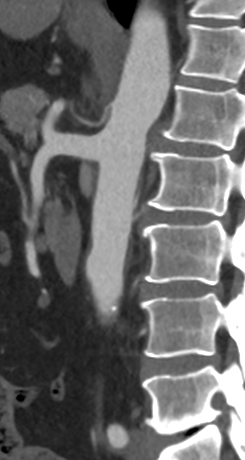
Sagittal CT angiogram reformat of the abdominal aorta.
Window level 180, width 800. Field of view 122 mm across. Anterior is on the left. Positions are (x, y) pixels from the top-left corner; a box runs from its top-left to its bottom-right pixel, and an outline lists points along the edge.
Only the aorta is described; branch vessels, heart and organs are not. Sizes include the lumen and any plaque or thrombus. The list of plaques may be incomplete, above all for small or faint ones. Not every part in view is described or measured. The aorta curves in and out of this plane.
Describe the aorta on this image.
Aorta from the descending thoracic part to the abdominal part outline (144, 2) (160, 2) (165, 11) (152, 14) (164, 25) (168, 87) (144, 133) (141, 185) (127, 234) (126, 244) (132, 247) (127, 275) (121, 277) (114, 302) (117, 310) (105, 313) (87, 271) (94, 246) (92, 198) (101, 174) (101, 163) (92, 158) (93, 136) (112, 117): no aneurysm, dissection or stenosis, up to about 24 mm wide on this picture. Non-calcified plaque or thrombus: (127, 255); (138, 187); (153, 6). Wall calcification: (113, 308).